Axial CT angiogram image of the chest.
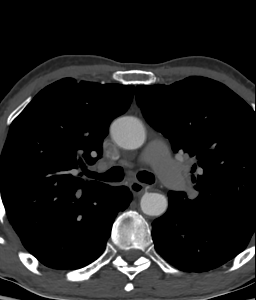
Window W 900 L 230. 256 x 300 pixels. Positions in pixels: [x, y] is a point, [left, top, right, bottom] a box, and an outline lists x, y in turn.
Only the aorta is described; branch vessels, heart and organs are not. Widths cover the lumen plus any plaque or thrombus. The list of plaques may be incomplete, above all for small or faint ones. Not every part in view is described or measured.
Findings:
Ascending aorta [111, 117, 143, 148]: single lumen, without aneurysm or stenosis.
Descending aorta [141, 193, 165, 214]: no aneurysm, dissection or stenosis.
Summary:
No aneurysm, dissection or stenosis here.